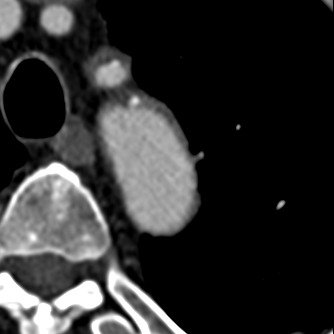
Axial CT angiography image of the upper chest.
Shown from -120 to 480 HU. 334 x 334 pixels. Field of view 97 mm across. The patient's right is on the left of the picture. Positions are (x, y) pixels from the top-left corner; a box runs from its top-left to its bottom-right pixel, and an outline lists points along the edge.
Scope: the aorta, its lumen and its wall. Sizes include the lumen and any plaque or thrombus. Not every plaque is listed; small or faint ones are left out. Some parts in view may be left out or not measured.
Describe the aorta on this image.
Aortic arch (104, 103)-(190, 228): single lumen, without aneurysm or stenosis, seen along its length, about 20 mm in width. Lumen: near 260 HU.